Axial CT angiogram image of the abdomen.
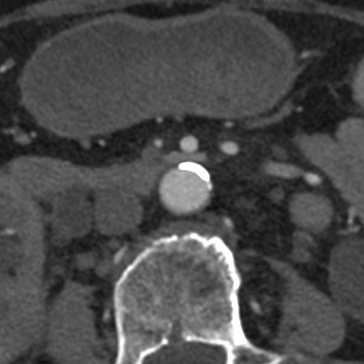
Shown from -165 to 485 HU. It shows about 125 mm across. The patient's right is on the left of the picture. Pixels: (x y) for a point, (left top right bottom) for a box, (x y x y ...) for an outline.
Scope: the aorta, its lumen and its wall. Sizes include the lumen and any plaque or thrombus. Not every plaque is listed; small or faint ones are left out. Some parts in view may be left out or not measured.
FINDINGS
Abdominal aorta (160 162 212 212): no aneurysm, dissection or stenosis, measuring 19 by 17 mm. Patent lumen: outline (174 170 194 174 206 185 208 198 198 208 177 212 164 203 160 182). Wall calcification: (204 174), on the left anterior side.
Impression:
No aneurysm, dissection or stenosis here. Atherosclerosis, with calcified plaque.